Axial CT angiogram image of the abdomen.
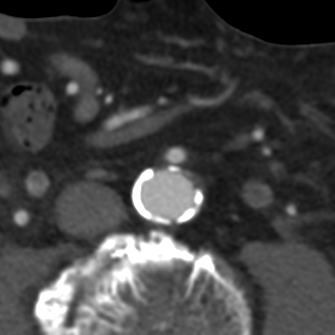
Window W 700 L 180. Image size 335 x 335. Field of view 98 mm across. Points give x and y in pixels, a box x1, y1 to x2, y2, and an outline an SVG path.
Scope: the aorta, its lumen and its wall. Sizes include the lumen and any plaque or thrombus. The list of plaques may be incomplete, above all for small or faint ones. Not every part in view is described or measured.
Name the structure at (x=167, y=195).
Patent lumen of the abdominal aorta.
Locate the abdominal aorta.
x1=131 y1=164 x2=202 y2=225.
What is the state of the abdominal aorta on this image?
No aneurysm, dissection or stenosis.
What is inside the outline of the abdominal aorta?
Patent lumen: outline M167 170H179L192 182L190 204L175 221L152 216L140 201L143 185L155 173Z, about 300 HU. Wall calcification: (x=138, y=204), on the right side; (x=159, y=219), on the posterior side; (x=172, y=168), along the anterior wall; (x=188, y=214), along the left posterior wall.
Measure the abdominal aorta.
Measuring 21 by 18 mm.